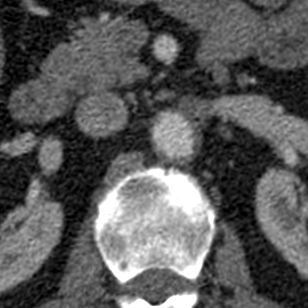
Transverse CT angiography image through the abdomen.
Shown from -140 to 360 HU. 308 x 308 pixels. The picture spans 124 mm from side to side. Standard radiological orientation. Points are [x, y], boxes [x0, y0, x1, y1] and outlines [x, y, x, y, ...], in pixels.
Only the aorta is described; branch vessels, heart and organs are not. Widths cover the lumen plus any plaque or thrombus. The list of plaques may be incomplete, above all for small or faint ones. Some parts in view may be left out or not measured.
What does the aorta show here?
Abdominal aorta [148, 109, 201, 163]: single lumen, without aneurysm or stenosis, about 21 mm across. Contrast-filled lumen: [173, 135]. Non-calcified wall material: [177, 160], on the posterior side; outline [184, 114, 197, 124, 201, 133, 201, 142, 195, 153, 190, 136, 193, 131, 188, 121, 183, 119], along the left wall.